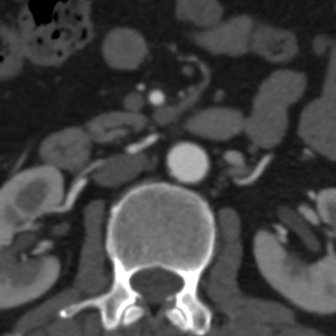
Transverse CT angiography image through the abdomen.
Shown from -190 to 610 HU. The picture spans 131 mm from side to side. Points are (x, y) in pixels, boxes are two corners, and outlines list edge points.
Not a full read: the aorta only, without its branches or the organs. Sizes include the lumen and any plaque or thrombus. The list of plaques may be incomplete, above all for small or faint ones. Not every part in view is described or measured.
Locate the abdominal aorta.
(168, 144)-(206, 181).
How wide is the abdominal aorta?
Measuring 15 by 14 mm.
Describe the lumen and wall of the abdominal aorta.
Contrast-filled lumen: near 360 HU.
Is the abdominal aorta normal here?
Not aneurysmal, dissected or narrowed.